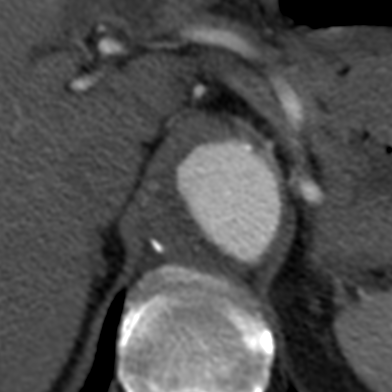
Axial CT angiogram image of the aorta.
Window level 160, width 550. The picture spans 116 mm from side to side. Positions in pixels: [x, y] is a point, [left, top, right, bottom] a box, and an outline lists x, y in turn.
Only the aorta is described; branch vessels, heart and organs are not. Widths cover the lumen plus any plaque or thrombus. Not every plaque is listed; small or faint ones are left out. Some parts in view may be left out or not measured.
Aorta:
Aorta outline [224, 142, 245, 142, 268, 165, 279, 197, 275, 231, 252, 261, 226, 273, 195, 273, 172, 261, 160, 261, 146, 224, 146, 193, 155, 172, 174, 153, 187, 147]: aneurysmal, about 40 mm across. Patent lumen: outline [224, 142, 244, 142, 250, 148, 248, 152, 233, 148, 227, 157, 256, 165, 265, 163, 277, 184, 277, 226, 266, 247, 251, 261, 240, 259, 209, 239, 178, 188, 178, 168, 194, 150], on the left anterior side, near 240 HU. Non-calcified wall material: outline [188, 147, 193, 152, 177, 167, 177, 188, 186, 197, 191, 214, 207, 239, 244, 262, 226, 273, 195, 273, 175, 264, 167, 250, 153, 240, 146, 224, 146, 209, 158, 199, 149, 187, 155, 173, 174, 153], along the right posterior wall, about 30 HU.
Conclusion:
Aneurysm of the aorta. Non-calcified plaque or thrombus.